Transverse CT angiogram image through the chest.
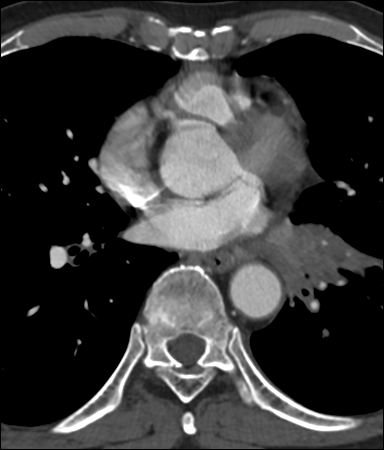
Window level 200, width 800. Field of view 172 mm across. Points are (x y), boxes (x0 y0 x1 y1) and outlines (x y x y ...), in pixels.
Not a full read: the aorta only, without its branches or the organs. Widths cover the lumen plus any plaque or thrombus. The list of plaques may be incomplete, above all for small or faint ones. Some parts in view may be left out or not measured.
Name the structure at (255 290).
Lumen of the descending aorta.
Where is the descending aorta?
Outline (244 266 262 266 269 270 279 283 278 302 265 315 252 317 233 301 231 284 234 276).
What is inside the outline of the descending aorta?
Lumen: about 330 HU.
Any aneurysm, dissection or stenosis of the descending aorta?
No aneurysm, dissection or stenosis.
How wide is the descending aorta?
23 x 22 mm.